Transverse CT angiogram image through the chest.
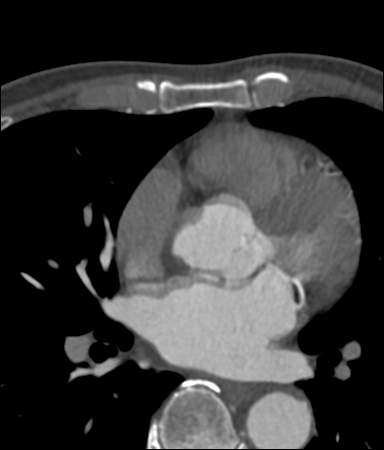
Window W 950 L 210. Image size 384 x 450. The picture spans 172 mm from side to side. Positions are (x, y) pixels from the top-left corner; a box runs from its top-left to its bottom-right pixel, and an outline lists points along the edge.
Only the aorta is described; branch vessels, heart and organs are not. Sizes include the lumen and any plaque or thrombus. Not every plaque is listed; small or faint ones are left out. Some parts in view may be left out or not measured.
Aorta:
Descending aorta outline (272, 393) (284, 393) (309, 405) (308, 435) (297, 448) (259, 448) (249, 437) (249, 411) (260, 399): no aneurysm, dissection or stenosis, partly outside the picture. Lumen: about 360 HU.
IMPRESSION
No aneurysm, dissection or stenosis here.